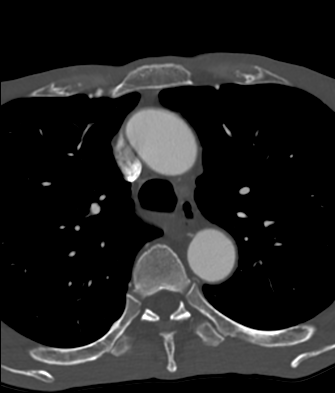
CT angiography of the chest, axial slice.
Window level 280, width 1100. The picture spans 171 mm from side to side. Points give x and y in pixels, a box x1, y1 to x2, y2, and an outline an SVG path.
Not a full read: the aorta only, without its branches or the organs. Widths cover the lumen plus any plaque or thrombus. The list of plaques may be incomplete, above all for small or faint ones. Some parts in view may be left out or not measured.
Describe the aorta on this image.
Ascending aorta: x1=126 y1=109 x2=195 y2=175
- finding: single lumen, without aneurysm or stenosis
- size: short axis about 29 mm (oblique cut)
Descending thoracic aorta: x1=187 y1=229 x2=233 y2=281
- finding: not aneurysmal, dissected or narrowed
- size: diameter about 25 mm